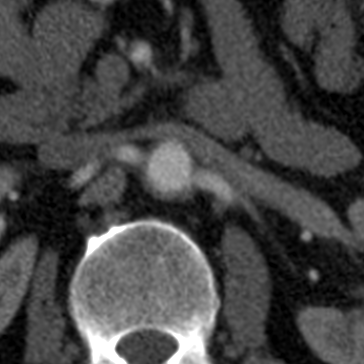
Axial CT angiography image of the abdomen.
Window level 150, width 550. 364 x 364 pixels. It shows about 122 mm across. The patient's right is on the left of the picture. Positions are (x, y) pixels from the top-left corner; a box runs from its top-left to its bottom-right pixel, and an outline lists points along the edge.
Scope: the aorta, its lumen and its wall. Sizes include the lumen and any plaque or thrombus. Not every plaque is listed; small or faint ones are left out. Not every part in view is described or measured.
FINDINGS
Abdominal aorta (141, 144)-(192, 199): not aneurysmal, dissected or narrowed, diameter about 18 mm. Contrast-filled lumen: outline (162, 144) (179, 146) (186, 153) (189, 184) (184, 183) (178, 189) (161, 189) (147, 173) (151, 157), near 210 HU. Non-calcified plaque or thrombus: (151, 187), on the right posterior side.
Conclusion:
No aneurysm, dissection or stenosis here. Atherosclerosis, with non-calcified plaque or thrombus.